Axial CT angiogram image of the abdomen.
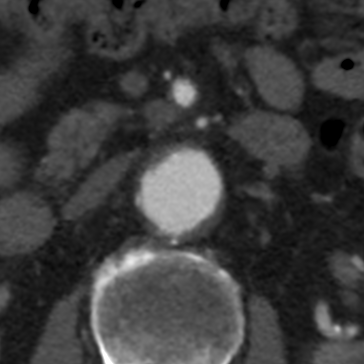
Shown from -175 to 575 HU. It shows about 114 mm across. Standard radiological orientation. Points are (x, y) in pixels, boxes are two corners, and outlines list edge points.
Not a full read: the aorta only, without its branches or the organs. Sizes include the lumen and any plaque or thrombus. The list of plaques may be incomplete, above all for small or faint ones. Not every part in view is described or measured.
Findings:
Abdominal aorta outline (169, 145) (190, 145) (201, 150) (219, 174) (219, 216) (203, 234) (193, 238) (171, 240) (160, 234) (147, 221) (136, 199) (136, 178) (141, 167): mildly dilated, diameter about 29 mm. Contrast-filled lumen: outline (184, 150) (201, 152) (210, 161) (220, 187) (212, 210) (194, 226) (176, 234) (163, 230) (137, 199) (147, 172) (154, 171) (164, 160) (180, 156). Non-calcified wall material: (152, 164), on the right anterior side; outline (218, 201) (219, 216) (203, 234) (179, 238) (181, 231) (194, 227), on the left posterior side.
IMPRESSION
Mild dilatation of the abdominal aorta. Non-calcified plaque or thrombus.